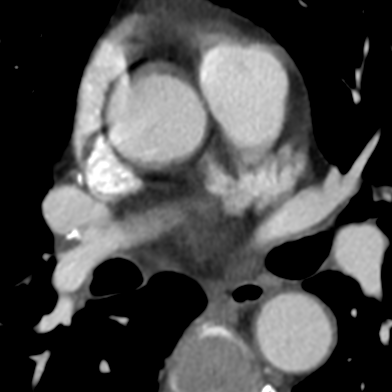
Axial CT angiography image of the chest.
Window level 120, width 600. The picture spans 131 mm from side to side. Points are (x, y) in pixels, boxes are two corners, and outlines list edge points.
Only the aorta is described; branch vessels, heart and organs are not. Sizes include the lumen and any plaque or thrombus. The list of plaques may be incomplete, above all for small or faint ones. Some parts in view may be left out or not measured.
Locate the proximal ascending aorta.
(109, 76)-(204, 161).
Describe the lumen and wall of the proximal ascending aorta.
Patent lumen: about 260 HU.
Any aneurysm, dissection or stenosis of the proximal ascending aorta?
Not aneurysmal, dissected or narrowed.
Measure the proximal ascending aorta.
Diameter about 31 mm.
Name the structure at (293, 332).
Patent lumen of the descending aorta.
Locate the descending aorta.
(257, 294)-(336, 371).
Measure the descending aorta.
Diameter about 27 mm.
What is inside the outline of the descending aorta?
Patent lumen: near 250 HU.
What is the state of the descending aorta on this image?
Not aneurysmal, dissected or narrowed.